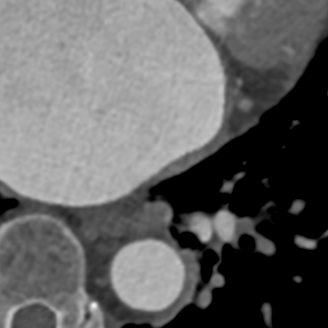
Axial CT angiography image of the chest.
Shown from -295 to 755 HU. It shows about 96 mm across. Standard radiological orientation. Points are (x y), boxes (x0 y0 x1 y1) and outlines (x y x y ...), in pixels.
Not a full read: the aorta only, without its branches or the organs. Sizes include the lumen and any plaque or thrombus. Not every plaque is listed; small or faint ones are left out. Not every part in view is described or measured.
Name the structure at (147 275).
Contrast-filled lumen of the descending thoracic aorta.
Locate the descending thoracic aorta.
(111 242 191 313).
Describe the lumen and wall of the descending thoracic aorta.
Contrast-filled lumen: about 420 HU. Non-calcified wall material: (187 277), on the left side.
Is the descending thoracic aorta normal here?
Not aneurysmal, dissected or narrowed.
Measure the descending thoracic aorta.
About 22 mm across.